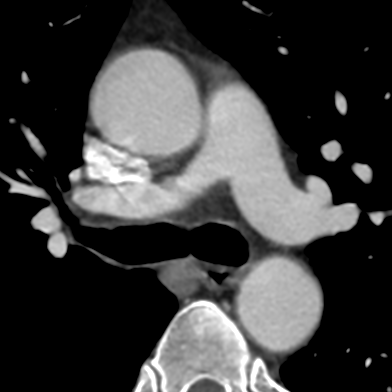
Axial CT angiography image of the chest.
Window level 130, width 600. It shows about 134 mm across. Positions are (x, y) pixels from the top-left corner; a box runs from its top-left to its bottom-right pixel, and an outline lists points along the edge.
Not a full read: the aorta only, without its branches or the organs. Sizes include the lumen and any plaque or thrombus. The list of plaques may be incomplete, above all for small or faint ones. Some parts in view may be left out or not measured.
Findings:
Ascending aorta outline (137, 51) (160, 51) (168, 55) (182, 67) (194, 87) (200, 108) (198, 134) (186, 146) (169, 154) (139, 154) (129, 150) (113, 142) (95, 122) (93, 103) (97, 85) (121, 57): slightly wide (borderline), with no dissection or stenosis, measuring 38 by 35 mm.
Descending thoracic aorta outline (274, 257) (294, 263) (318, 291) (316, 321) (306, 335) (288, 348) (264, 346) (244, 326) (238, 312) (242, 282) (256, 265): single lumen, without aneurysm or stenosis, diameter about 29 mm.
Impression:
Borderline calibre of the ascending aorta.